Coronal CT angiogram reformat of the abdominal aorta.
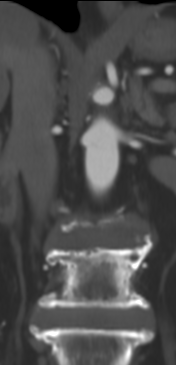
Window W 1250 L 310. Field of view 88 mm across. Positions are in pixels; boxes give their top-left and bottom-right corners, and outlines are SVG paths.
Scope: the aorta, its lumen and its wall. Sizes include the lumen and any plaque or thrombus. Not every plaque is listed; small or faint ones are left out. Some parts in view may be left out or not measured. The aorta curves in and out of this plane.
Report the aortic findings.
Abdominal aorta x1=83 y1=117 x2=124 y2=193: single lumen, without aneurysm or stenosis, up to about 18 mm wide on this picture.